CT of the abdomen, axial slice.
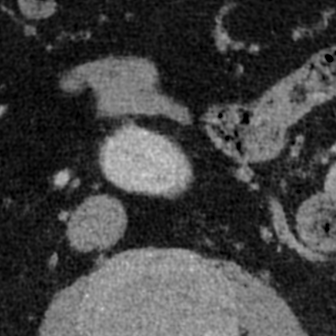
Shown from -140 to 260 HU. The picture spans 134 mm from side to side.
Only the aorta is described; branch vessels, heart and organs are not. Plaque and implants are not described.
The image passes through the abdominal aorta.
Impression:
This is a venous-phase CT. Attenuation in the aorta is near 130 HU. No aneurysm or dissection.